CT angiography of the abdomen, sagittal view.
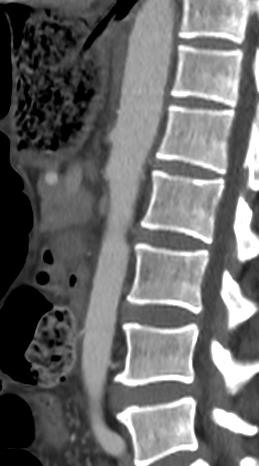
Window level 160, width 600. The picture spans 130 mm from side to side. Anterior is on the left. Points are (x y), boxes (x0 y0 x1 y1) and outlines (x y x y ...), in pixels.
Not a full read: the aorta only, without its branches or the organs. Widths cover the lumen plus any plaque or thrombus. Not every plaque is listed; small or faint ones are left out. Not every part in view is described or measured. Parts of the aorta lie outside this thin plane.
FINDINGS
Aorta from the descending thoracic part to the abdominal part outline (147 0 170 0 172 42 161 114 130 213 130 252 115 309 109 364 98 407 93 407 84 377 83 343 111 211 105 173 112 149 109 138 118 121 129 37): single lumen, without aneurysm or stenosis, up to about 21 mm wide on this picture. Non-calcified wall material: (128 234), near 60 HU.
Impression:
No aneurysm, dissection or stenosis here. Atherosclerosis, with non-calcified plaque or thrombus.